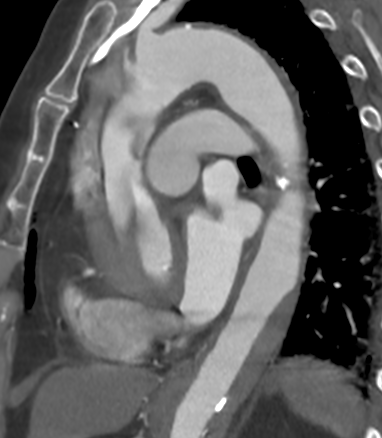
Oblique sagittal (candy-cane) CT angiogram reformat of the thoracic aorta.
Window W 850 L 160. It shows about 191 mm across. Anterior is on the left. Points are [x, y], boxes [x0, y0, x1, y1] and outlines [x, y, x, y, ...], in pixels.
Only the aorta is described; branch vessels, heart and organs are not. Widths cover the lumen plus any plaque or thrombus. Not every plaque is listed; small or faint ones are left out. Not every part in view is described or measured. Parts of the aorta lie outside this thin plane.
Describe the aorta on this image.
Aorta from the ascending part to the diaphragm [77, 27, 313, 437]: part of a dissection that this cut does not show well, cut off-center by this plane. True lumen: [175, 64]. False lumen: outline [121, 56, 122, 66, 132, 78, 132, 90, 121, 97, 122, 104, 113, 108, 112, 117, 103, 126, 101, 141, 80, 141, 77, 128, 88, 126, 80, 122, 90, 109, 87, 105, 91, 101, 89, 97, 96, 91, 93, 88, 100, 81, 98, 75, 110, 70, 114, 58]; outline [129, 115, 138, 115, 140, 118, 145, 115, 148, 118, 150, 124, 143, 130, 145, 132, 143, 136, 135, 135, 135, 127, 121, 125, 121, 121]; outline [292, 289, 294, 299, 288, 305, 285, 328, 277, 334, 271, 349, 260, 360, 249, 383, 237, 397, 221, 436, 211, 437, 210, 430, 204, 429, 207, 420, 213, 412, 223, 408, 228, 398, 225, 393, 264, 326, 265, 318].
On the whole scan this is Stanford type A; other images show the ascending aorta better.